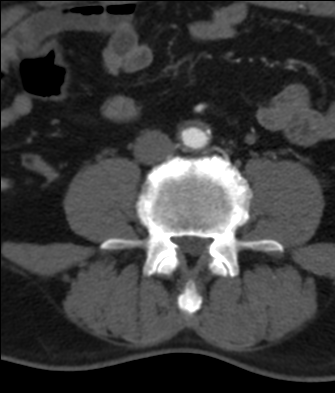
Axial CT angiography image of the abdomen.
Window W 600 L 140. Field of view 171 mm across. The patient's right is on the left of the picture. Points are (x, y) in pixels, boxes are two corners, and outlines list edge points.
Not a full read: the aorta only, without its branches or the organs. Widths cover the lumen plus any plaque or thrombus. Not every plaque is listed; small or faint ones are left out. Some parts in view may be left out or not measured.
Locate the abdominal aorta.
(177, 121)-(209, 148).
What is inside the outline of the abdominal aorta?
Patent lumen: outline (190, 127) (198, 128) (208, 135) (203, 146) (192, 148) (183, 143) (182, 131). Non-calcified plaque or thrombus: (188, 124), along the right anterior wall, about 40 HU.
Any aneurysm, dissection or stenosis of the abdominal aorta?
Single lumen, without aneurysm or stenosis.
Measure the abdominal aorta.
Measuring 17 by 14 mm.